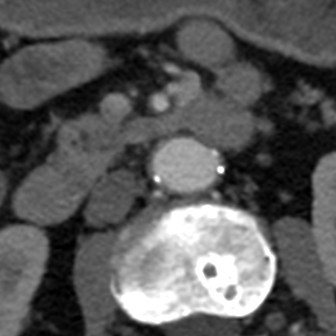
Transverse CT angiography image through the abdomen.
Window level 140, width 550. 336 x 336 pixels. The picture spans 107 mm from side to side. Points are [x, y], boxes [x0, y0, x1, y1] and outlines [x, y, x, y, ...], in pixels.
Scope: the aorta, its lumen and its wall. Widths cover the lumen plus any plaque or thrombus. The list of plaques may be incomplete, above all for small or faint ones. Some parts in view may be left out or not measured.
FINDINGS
Abdominal aorta [145, 140, 221, 191]: single lumen, without aneurysm or stenosis, short axis about 16 mm (oblique cut). Contrast-filled lumen: outline [172, 140, 192, 140, 215, 155, 217, 166, 213, 178, 204, 187, 174, 189, 159, 178, 155, 172, 155, 155], about 210 HU. Non-calcified wall material: outline [155, 144, 161, 148, 154, 155, 154, 172, 147, 174, 145, 156], on the right side, near 50 HU. Wall calcification: [157, 179], on the right posterior side; [220, 169], on the left side.
Impression:
No aneurysm, dissection or stenosis here. Atherosclerosis, with calcified plaque and non-calcified plaque or thrombus.